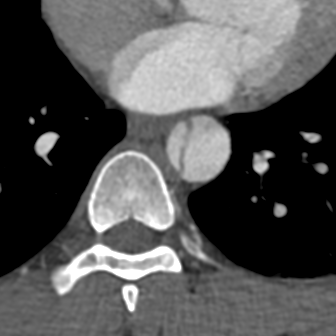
CT angiogram of the chest, axial slice.
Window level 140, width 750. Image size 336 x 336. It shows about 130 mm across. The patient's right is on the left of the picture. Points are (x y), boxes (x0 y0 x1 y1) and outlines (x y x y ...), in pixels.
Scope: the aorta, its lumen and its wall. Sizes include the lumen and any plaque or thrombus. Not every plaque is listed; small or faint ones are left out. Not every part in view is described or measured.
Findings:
Descending thoracic aorta (168 117 228 180): dissection, with two lumens, measuring 25 by 24 mm. True lumen: (176 141), along the right wall. False lumen: outline (198 117 208 118 207 129 213 121 226 132 228 155 221 168 209 178 188 180 187 135 194 128 193 119), along the left wall, about 310 HU.
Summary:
Dissection of the descending thoracic aorta.